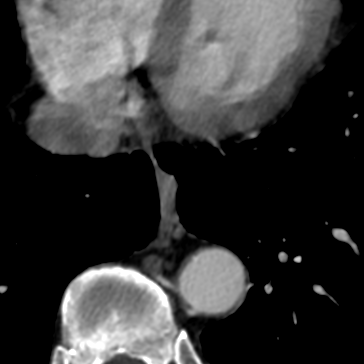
CT angiogram of the chest, axial slice.
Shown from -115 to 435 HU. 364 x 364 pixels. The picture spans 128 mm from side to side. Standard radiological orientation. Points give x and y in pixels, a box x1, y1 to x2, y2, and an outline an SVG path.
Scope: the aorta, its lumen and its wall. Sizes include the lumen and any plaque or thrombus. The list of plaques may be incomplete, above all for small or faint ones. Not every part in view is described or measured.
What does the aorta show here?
Descending aorta x1=176 y1=249 x2=249 y2=317: not aneurysmal, dissected or narrowed, measuring 27 by 24 mm. Contrast-filled lumen: near 240 HU.